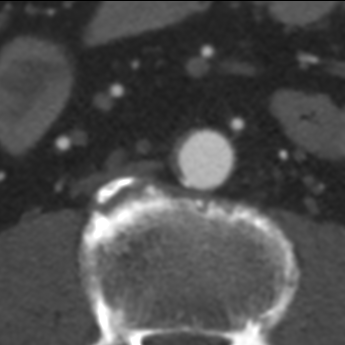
Axial CT angiogram image of the abdomen.
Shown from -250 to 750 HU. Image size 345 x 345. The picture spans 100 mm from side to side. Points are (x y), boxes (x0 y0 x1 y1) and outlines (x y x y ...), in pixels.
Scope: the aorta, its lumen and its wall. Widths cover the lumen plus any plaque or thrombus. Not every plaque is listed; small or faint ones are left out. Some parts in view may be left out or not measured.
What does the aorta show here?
[{"segment": "abdominal aorta", "location": "(173 129 234 190)", "finding": "single lumen, without aneurysm or stenosis", "size": "19 x 18 mm", "patent lumen": "(205 159), near 460 HU"}]